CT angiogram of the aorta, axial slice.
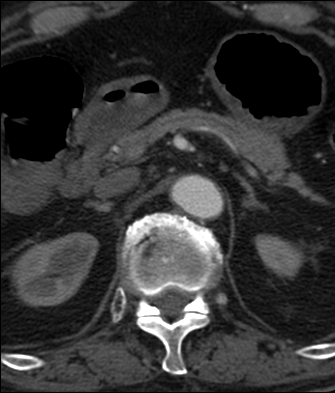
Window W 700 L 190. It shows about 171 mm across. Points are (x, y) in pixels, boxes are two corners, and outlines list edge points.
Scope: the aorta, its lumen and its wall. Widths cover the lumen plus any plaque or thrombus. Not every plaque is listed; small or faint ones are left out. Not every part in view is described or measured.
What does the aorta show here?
Aorta (172, 173)-(224, 220): single lumen, without aneurysm or stenosis, diameter about 26 mm. Contrast-filled lumen: outline (191, 176) (207, 179) (216, 188) (222, 199) (222, 207) (215, 215) (201, 218) (190, 214) (173, 199) (174, 185) (182, 177), near 290 HU.